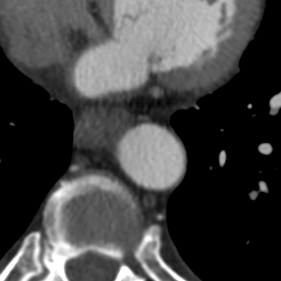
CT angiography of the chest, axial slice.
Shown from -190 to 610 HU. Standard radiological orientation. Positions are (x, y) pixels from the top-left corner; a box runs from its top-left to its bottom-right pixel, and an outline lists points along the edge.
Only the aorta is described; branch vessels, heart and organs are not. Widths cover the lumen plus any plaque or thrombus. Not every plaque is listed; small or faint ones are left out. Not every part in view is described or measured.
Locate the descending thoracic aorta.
(120, 126)-(181, 187).
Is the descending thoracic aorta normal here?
No aneurysm, dissection or stenosis.
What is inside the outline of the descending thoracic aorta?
Patent lumen: near 350 HU.